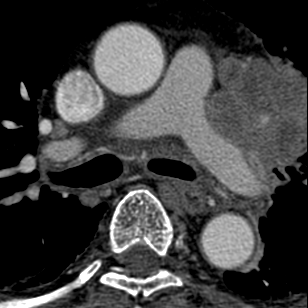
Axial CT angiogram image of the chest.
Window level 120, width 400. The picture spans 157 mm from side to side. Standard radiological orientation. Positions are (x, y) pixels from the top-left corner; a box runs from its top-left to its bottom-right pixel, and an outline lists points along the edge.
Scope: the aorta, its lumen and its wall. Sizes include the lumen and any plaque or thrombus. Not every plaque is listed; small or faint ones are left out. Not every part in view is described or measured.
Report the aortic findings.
Ascending aorta: (95, 25)-(163, 94)
- finding: borderline calibre; not dissected or narrowed
- size: about 36 mm across
Descending aorta: (201, 212)-(262, 269)
- finding: wider than usual
- size: measuring 32 by 30 mm
- lumen: (228, 241), near 190 HU
- non-calcified plaque or thrombus: outline (240, 212) (248, 215) (256, 223) (262, 237) (260, 260) (255, 260) (256, 264) (246, 269) (238, 269) (237, 266) (242, 265) (253, 252) (254, 233) (247, 221) (239, 215), on the left side, near 60 HU